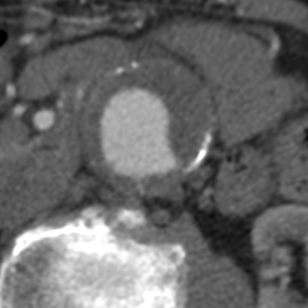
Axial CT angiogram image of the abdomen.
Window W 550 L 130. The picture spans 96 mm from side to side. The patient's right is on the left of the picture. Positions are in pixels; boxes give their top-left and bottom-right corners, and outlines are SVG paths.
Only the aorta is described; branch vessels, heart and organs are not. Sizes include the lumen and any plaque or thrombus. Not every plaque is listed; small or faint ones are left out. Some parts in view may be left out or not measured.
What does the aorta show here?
[{"segment": "abdominal aorta", "location": "x1=88 y1=58 x2=212 y2=186", "finding": "aneurysmal dilatation", "size": "diameter about 40 mm", "patent lumen": "outline M126 90H147L165 108V136L175 166L164 173H147L139 179L134 173L117 171L104 156L101 119L110 99Z, on the right posterior side", "non-calcified plaque or thrombus": "(x=183, y=102)", "wall calcification": "(x=201, y=154), on the left posterior side"}]